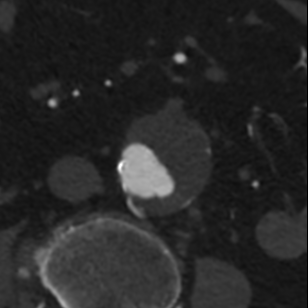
Axial CT angiogram image of the abdomen.
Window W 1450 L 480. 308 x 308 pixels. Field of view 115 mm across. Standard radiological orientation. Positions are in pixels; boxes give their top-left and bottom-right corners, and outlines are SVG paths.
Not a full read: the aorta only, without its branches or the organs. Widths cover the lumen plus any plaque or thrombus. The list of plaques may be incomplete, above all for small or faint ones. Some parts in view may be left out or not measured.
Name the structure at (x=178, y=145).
Non-calcified plaque or thrombus in the abdominal aorta.
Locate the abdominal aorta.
x1=117 y1=116 x2=210 y2=212.
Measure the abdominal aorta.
Measuring 38 by 33 mm.
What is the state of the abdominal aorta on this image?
Aneurysmal.
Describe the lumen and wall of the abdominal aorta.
Patent lumen: (x=149, y=176), on the right posterior side, near 700 HU. Non-calcified plaque or thrombus: outline M155 116L192 121L201 130L199 136L210 154L199 192L192 190L184 207L174 212H150L131 200H161L175 190L173 177L155 152L141 142L127 141L143 121Z, along the left anterior wall. Wall calcification: (x=120, y=165), on the right side.